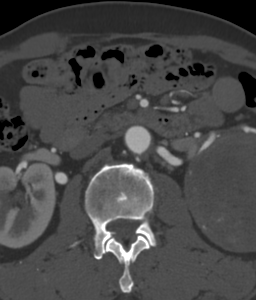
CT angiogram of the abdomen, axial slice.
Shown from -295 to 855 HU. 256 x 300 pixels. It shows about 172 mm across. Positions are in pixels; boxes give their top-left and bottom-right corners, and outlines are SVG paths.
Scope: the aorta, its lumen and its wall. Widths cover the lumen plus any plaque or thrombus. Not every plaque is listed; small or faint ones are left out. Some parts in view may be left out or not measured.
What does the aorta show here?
Abdominal aorta outline M132 126H141L150 135V142L147 148L141 153L133 152L126 144L125 133Z: not aneurysmal, dissected or narrowed, 19 x 17 mm.